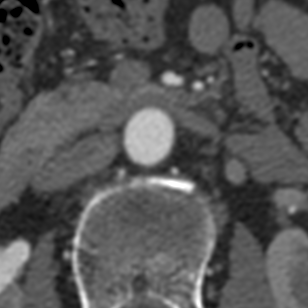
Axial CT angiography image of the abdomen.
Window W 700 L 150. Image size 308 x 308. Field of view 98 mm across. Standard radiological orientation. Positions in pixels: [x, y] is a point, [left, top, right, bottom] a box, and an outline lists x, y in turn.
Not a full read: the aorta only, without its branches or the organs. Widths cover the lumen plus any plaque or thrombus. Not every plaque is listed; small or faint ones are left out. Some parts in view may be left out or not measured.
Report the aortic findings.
[{"segment": "abdominal aorta", "location": "[125, 110, 171, 162]", "finding": "no aneurysm, dissection or stenosis", "size": "17 x 15 mm", "contrast-filled lumen": "near 320 HU"}]